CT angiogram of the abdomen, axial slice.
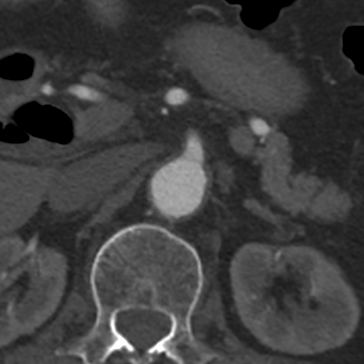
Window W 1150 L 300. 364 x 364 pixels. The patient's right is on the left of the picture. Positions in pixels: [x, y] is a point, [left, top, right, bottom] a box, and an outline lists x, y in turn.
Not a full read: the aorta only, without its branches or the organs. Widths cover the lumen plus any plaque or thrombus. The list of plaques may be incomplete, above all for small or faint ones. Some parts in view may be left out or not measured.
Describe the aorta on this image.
Abdominal aorta outline [189, 149, 197, 149, 201, 153, 201, 168, 208, 185, 206, 196, 189, 217, 175, 221, 164, 219, 147, 202, 147, 179, 164, 159, 183, 155]: single lumen, without aneurysm or stenosis. Contrast-filled lumen: outline [189, 149, 197, 149, 201, 153, 199, 168, 204, 179, 201, 195, 191, 211, 168, 215, 154, 201, 152, 182, 163, 167, 175, 163]. Non-calcified wall material: outline [150, 174, 154, 176, 151, 182, 154, 209, 149, 206, 145, 192], along the right wall, near 110 HU.